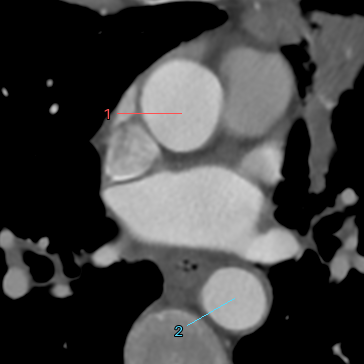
Transverse CT angiogram image through the chest.
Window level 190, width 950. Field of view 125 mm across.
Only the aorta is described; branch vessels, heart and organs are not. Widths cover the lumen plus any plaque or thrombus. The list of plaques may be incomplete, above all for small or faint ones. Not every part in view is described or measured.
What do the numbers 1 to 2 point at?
1. Contrast-filled lumen of the ascending aorta.
2. Contrast-filled lumen of the descending thoracic aorta.
No aneurysm, dissection or stenosis here.